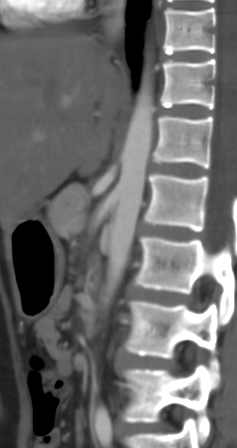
CT angiogram of the abdomen, sagittal view.
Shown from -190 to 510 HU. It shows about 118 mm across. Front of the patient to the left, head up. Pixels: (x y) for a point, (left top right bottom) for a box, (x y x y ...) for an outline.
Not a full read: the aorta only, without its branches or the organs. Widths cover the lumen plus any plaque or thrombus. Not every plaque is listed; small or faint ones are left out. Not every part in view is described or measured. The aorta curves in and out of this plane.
Findings:
Aorta from the diaphragm to the abdominal part outline (142 92 147 92 151 106 150 146 144 167 134 230 123 267 117 278 111 279 109 230 115 220 117 209 113 190 116 189 121 179 123 170 121 155): not aneurysmal, dissected or narrowed, greatest width here about 13 mm.
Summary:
No aneurysm, dissection or stenosis here.